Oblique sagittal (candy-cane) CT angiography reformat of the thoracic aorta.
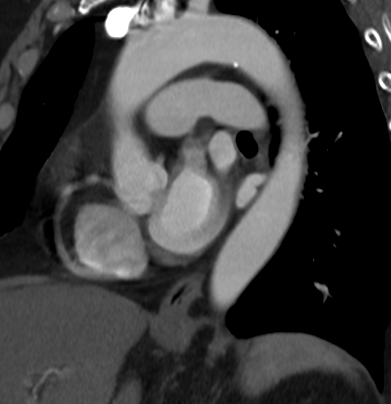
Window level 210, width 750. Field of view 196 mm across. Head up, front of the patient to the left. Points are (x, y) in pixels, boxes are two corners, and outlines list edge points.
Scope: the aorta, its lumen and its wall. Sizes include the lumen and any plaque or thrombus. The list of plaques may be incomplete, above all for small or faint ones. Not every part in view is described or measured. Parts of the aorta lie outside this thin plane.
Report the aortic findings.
Aorta from the ascending part to the descending thoracic part outline (201, 4) (209, 17) (239, 19) (274, 46) (287, 77) (287, 97) (286, 92) (284, 96) (275, 92) (230, 61) (208, 59) (181, 68) (142, 98) (125, 114) (124, 128) (113, 82) (131, 31) (150, 29) (154, 19) (180, 19): single lumen, without aneurysm or stenosis, greatest width here about 27 mm. Calcified plaque: (235, 64).
Descending aorta outline (292, 128) (294, 138) (301, 147) (298, 152) (301, 160) (298, 163) (298, 178) (285, 227) (266, 258) (231, 297) (231, 300) (221, 303) (214, 295) (213, 287) (218, 261) (237, 227) (257, 203) (265, 187) (273, 178) (280, 163) (280, 155) (287, 149) (287, 140) (292, 140): no aneurysm, dissection or stenosis, greatest width here about 20 mm.